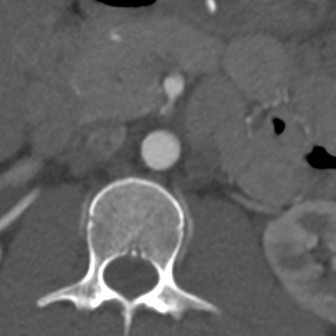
Axial CT angiography image of the abdomen.
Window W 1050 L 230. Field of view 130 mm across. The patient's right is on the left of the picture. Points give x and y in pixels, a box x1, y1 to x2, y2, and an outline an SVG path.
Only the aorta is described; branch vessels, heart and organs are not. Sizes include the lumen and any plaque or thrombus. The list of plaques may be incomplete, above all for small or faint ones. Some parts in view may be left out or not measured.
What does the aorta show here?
Abdominal aorta x1=143 y1=131 x2=178 y2=168: normal, 15 x 14 mm. Contrast-filled lumen: about 420 HU.